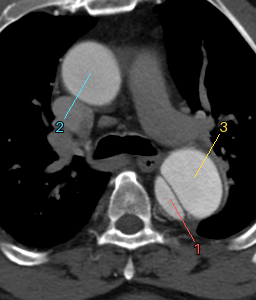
CT angiography of the chest, axial slice.
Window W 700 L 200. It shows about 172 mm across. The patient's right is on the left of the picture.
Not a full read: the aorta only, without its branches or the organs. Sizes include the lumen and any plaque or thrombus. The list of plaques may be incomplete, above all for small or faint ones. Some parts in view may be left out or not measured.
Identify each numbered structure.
1. True lumen of the descending aorta.
2. Contrast-filled lumen of the ascending aorta.
3. False lumen of the descending aorta.
Borderline calibre of the ascending aorta. Aneurysm with dissection of the descending aorta. The ascending aorta is spared here and on the rest of the scan: Stanford type B.